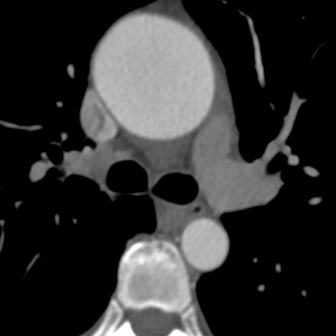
Transverse CT angiography image through the chest.
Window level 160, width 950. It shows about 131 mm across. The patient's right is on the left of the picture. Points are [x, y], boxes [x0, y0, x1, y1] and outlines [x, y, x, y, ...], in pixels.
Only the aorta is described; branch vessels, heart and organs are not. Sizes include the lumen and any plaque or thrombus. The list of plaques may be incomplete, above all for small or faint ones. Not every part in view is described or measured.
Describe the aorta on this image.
[{"segment": "ascending aorta", "location": "[95, 15, 212, 138]", "finding": "aneurysm", "size": "50 x 44 mm"},
{"segment": "descending aorta", "location": "[182, 220, 226, 269]", "finding": "no aneurysm, dissection or stenosis", "size": "measuring 20 by 17 mm"}]